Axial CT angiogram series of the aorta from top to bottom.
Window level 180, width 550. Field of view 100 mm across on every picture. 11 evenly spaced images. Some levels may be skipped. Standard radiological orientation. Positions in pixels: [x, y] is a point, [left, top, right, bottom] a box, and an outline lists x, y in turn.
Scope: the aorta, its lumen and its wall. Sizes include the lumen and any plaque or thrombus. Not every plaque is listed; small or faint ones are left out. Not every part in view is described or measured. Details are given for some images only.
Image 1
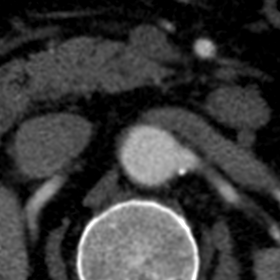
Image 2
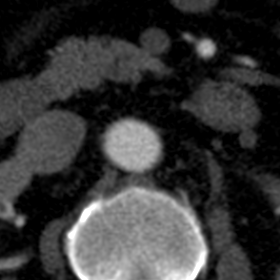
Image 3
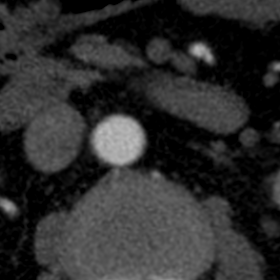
Image 2. Abdominal aorta [102, 120, 160, 170]: not aneurysmal, dissected or narrowed, measuring 21 by 17 mm.
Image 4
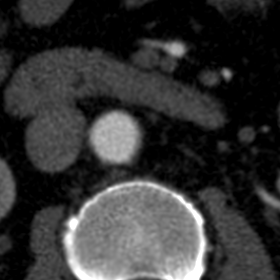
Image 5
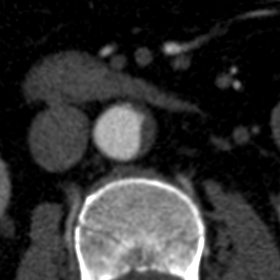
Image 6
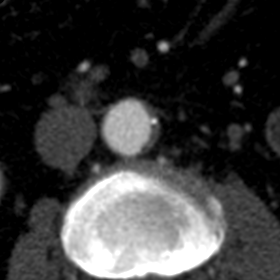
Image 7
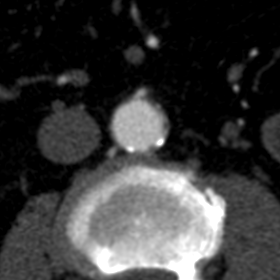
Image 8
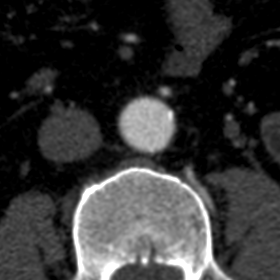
Image 4. Abdominal aorta [91, 113, 141, 161]: not aneurysmal, dissected or narrowed, measuring 18 by 18 mm.
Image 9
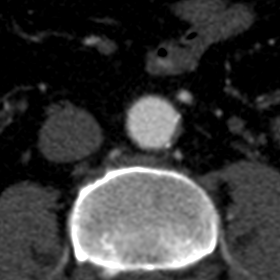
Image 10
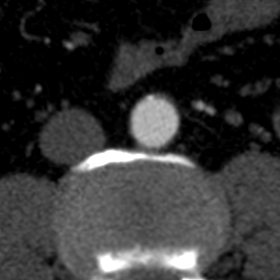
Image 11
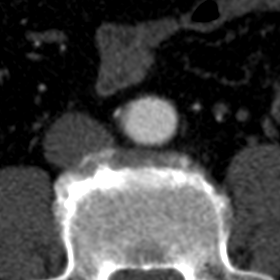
Image 10. Abdominal aorta [132, 98, 177, 147]: not aneurysmal, dissected or narrowed, 18 x 16 mm.
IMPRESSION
No aneurysm, dissection or stenosis on these images. Atherosclerosis, with calcified and non-calcified wall material.